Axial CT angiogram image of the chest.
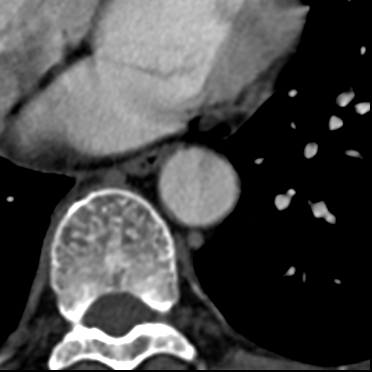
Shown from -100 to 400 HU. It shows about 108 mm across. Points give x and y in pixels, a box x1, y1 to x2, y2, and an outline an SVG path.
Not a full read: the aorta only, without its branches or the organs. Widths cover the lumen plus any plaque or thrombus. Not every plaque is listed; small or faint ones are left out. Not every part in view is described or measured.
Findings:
Descending thoracic aorta x1=162 y1=151 x2=235 y2=226: single lumen, without aneurysm or stenosis, about 22 mm across.
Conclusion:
No aneurysm, dissection or stenosis here.